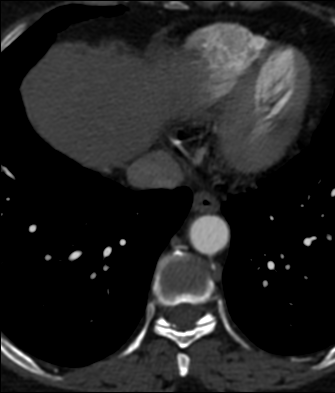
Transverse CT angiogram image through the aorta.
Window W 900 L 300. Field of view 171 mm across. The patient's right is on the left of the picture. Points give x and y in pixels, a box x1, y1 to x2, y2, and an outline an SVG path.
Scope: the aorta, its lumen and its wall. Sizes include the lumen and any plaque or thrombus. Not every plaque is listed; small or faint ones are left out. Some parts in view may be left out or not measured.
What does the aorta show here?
Aorta x1=189 y1=215 x2=228 y2=254: unremarkable, about 21 mm across.